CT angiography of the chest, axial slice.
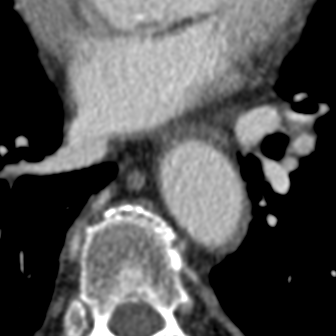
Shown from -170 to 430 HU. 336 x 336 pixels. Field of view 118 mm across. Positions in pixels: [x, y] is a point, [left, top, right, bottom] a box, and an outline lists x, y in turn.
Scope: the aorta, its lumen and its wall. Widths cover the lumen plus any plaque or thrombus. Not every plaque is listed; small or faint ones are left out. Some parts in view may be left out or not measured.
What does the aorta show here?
Descending thoracic aorta: [160, 138, 243, 246]
- finding: no aneurysm, dissection or stenosis
- size: about 27 mm wide, cut at a slant